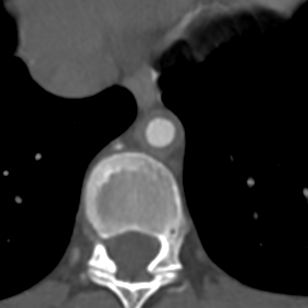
CT angiogram of the aorta, axial slice.
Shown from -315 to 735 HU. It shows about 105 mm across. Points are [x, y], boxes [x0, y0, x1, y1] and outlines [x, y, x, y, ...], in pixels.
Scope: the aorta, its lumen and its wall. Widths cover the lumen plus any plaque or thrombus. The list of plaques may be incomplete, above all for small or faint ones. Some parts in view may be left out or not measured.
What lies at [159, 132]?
Lumen of the aorta.
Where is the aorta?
Outline [153, 119, 166, 119, 173, 126, 173, 137, 164, 146, 153, 146, 146, 137, 146, 128].
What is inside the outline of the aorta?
Lumen: about 430 HU.
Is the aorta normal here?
Not aneurysmal, dissected or narrowed.
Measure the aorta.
Diameter about 10 mm.